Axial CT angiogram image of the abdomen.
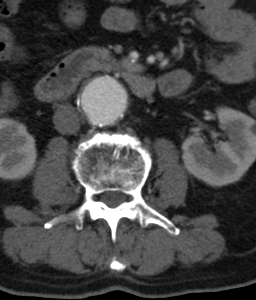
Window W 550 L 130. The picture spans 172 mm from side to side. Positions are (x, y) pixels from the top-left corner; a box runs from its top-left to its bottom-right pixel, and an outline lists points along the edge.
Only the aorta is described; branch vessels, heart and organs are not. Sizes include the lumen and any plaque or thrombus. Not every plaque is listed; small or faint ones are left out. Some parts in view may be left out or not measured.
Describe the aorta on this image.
Abdominal aorta: outline (98, 77) (110, 77) (114, 79) (126, 94) (126, 103) (122, 115) (111, 123) (103, 126) (92, 124) (85, 111) (77, 105) (77, 96) (83, 92) (90, 82)
- finding: aneurysmal
- size: 33 x 32 mm
- wall calcification: (78, 102), along the right wall; (100, 124), along the posterior wall